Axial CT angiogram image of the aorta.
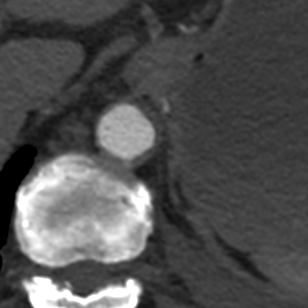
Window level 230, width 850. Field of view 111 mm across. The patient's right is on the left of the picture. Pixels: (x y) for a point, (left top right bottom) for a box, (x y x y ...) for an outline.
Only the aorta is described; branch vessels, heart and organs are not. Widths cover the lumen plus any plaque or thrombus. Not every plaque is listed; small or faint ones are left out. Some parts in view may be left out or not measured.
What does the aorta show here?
Aorta (96 103 155 161): no aneurysm, dissection or stenosis, 21 x 20 mm. Patent lumen: near 360 HU.